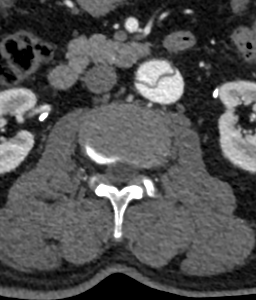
CT angiogram of the abdomen, axial slice.
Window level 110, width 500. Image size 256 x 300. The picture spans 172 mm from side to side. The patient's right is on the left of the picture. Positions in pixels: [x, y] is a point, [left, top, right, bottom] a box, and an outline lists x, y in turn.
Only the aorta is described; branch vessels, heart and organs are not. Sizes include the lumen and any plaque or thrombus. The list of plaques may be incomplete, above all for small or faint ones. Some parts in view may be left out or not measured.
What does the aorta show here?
Abdominal aorta [137, 61, 182, 102]: dissection, with two lumens, about 27 mm wide, cut at a slant. True lumen: outline [150, 61, 164, 61, 172, 72, 166, 71, 159, 74, 155, 84, 152, 85, 138, 79, 138, 70], on the right anterior side. False lumen: outline [177, 72, 181, 77, 182, 90, 179, 96, 173, 101, 154, 101, 145, 96, 137, 87, 137, 84, 139, 84, 148, 88, 156, 88, 158, 82, 162, 78, 172, 77], on the left posterior side, near 290 HU.